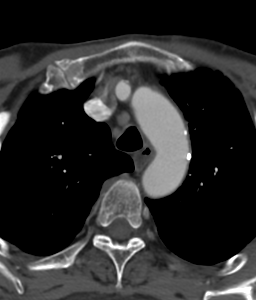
Axial CT angiography image of the upper chest.
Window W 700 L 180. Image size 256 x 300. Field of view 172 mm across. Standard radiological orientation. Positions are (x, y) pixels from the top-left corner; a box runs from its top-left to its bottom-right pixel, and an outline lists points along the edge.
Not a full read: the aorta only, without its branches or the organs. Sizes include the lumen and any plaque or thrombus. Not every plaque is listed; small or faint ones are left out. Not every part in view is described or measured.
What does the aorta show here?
Aortic arch: outline (140, 88) (148, 88) (166, 99) (178, 114) (186, 130) (185, 139) (190, 153) (190, 161) (185, 165) (183, 174) (177, 185) (164, 194) (153, 195) (148, 193) (143, 183) (144, 174) (155, 159) (157, 151) (144, 132) (133, 106) (133, 95)
- finding: not aneurysmal, dissected or narrowed
- size: seen along its length, about 25 mm in width
- calcified plaque: (189, 156)